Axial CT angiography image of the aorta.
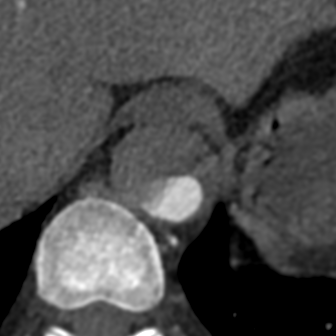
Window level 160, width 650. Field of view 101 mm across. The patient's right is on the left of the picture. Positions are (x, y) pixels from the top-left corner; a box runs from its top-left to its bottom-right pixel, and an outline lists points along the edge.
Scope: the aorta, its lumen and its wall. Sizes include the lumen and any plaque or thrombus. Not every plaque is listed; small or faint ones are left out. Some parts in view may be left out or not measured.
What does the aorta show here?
Aorta: (113, 124)-(222, 223)
- finding: dissected, with a true and a false lumen
- size: 34 x 28 mm
- true lumen: outline (186, 177) (199, 185) (202, 194) (189, 215) (174, 221) (152, 215) (145, 208) (172, 178), on the posterior side, near 330 HU
- false lumen: (151, 159), about 60 HU